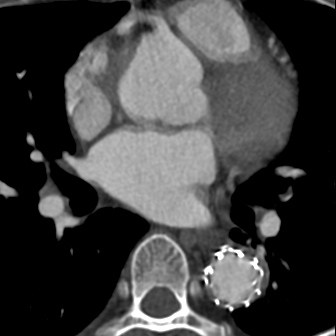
Axial CT angiogram image of the chest.
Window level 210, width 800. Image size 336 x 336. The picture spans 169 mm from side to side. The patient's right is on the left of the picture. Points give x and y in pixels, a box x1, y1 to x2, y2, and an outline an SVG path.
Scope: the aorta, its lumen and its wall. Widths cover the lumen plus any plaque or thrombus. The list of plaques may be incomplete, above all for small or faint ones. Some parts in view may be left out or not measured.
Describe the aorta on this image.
Ascending aorta: x1=118 y1=34 x2=207 y2=125
- finding: borderline in width, below aneurysm size; no dissection or stenosis
- size: about 37 mm wide, cut at a slant
- patent lumen: near 320 HU
Descending thoracic aorta: x1=208 y1=249 x2=267 y2=306
- finding: single lumen, without aneurysm or stenosis
- size: diameter about 29 mm
- patent lumen: outline M228 256L243 257L249 260L248 263L256 269L255 276H262L259 283H252L255 289L252 295H247L242 303H233L230 306L228 300H219L213 293L211 273L215 267L210 266L213 261L226 259Z, near 340 HU
- non-calcified plaque or thrombus: (x=249, y=254), on the left anterior side; outline M264 271L267 272V283L261 290L260 283L263 278L261 273Z, on the left side
Bright stent struts ring the lumen.